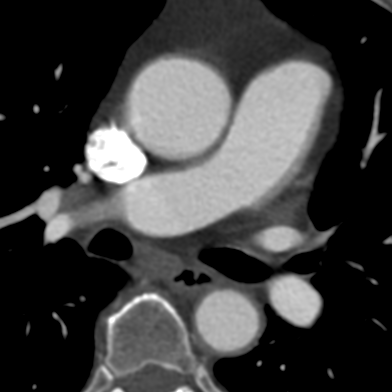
Transverse CT angiogram image through the chest.
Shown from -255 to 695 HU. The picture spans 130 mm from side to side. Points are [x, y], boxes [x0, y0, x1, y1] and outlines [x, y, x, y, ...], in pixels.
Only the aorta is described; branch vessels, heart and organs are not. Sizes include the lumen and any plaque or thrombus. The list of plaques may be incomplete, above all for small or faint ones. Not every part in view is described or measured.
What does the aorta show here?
Ascending aorta [125, 56, 231, 158]: slightly wide (borderline), with no dissection or stenosis, diameter about 35 mm.
Descending thoracic aorta [195, 290, 259, 351]: single lumen, without aneurysm or stenosis, measuring 22 by 20 mm.